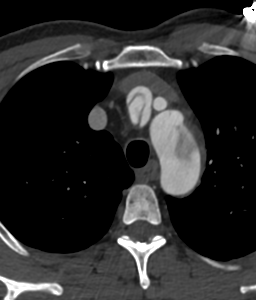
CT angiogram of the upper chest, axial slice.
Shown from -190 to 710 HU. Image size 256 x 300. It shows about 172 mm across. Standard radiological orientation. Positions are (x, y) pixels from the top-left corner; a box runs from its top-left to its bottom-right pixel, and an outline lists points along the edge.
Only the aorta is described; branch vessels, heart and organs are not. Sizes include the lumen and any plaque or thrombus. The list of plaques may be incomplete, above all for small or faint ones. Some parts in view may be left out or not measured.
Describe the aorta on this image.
Aortic arch: (150, 114)-(199, 194)
- finding: dissection, with two lumens
- size: seen along its length, about 26 mm in width
- true lumen: (156, 120); (183, 130)
- false lumen: (178, 175), near 400 HU